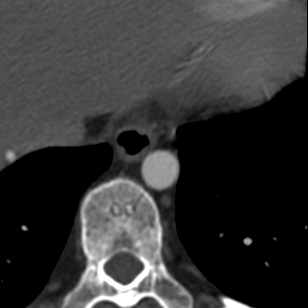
CT angiogram of the chest, axial slice.
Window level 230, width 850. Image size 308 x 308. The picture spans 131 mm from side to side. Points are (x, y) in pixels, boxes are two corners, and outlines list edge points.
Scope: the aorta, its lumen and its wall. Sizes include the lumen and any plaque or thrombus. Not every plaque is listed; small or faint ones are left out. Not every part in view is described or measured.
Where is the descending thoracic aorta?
(144, 153)-(176, 187).
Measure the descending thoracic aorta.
15 x 14 mm.
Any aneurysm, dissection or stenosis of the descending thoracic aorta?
Not aneurysmal, dissected or narrowed.
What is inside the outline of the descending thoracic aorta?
Contrast-filled lumen: about 320 HU.